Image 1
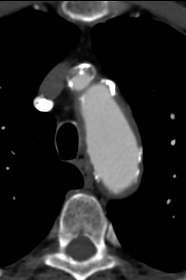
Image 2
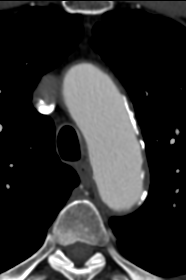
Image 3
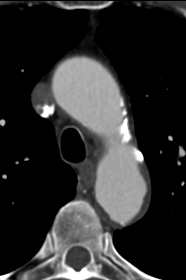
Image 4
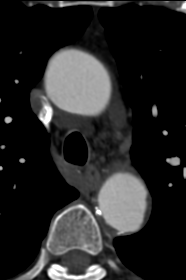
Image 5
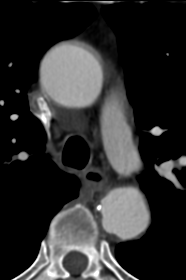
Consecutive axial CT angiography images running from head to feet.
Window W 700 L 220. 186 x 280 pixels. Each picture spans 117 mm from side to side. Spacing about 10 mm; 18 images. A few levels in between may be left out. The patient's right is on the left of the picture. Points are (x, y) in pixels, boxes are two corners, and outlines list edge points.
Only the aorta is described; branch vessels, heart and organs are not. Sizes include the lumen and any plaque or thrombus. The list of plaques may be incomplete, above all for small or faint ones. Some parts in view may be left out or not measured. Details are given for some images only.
Image 1. Aortic arch outline (79, 63) (90, 63) (99, 77) (114, 83) (118, 98) (130, 111) (135, 123) (142, 145) (142, 172) (138, 187) (128, 196) (107, 197) (96, 185) (94, 174) (84, 161) (82, 122) (74, 107) (74, 96) (66, 85) (67, 73): mild dilatation, cut lengthwise, about 36 mm wide. Patent lumen: (111, 145). Non-calcified plaque or thrombus: (77, 106); (126, 192). Calcified plaque: (70, 84); (83, 65); (112, 87).
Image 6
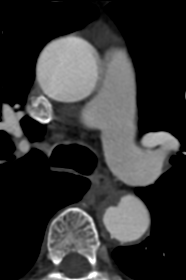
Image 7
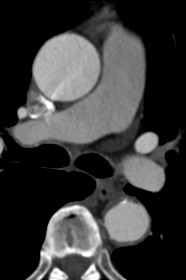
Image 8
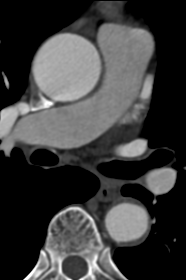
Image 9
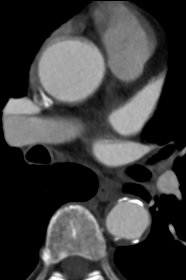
Image 8. Ascending aorta outline (64, 33) (80, 36) (95, 48) (99, 59) (99, 73) (93, 87) (86, 94) (71, 101) (54, 101) (37, 85) (33, 74) (33, 62) (37, 53) (47, 41) (56, 35): wider than usual, measuring 44 by 41 mm. Descending thoracic aorta outline (120, 198) (133, 198) (137, 200) (142, 205) (146, 214) (146, 228) (143, 233) (127, 241) (117, 241) (110, 235) (106, 227) (108, 209) (115, 200): no aneurysm, dissection or stenosis, about 27 mm across. Non-calcified plaque or thrombus: (126, 200), along the anterior wall.
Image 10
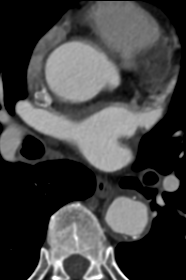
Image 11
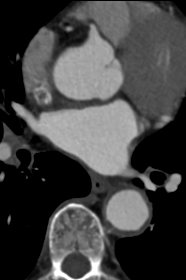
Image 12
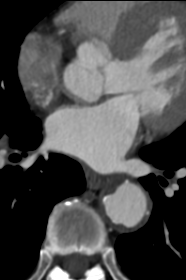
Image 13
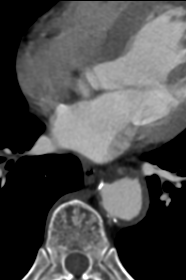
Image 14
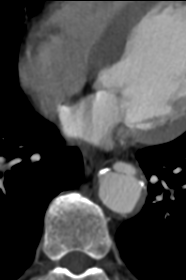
Image 13. Descending thoracic aorta outline (114, 168) (127, 168) (134, 171) (143, 179) (146, 186) (148, 207) (139, 219) (130, 223) (116, 223) (110, 220) (99, 205) (98, 185) (103, 176): wider than usual, about 32 mm wide, cut at a slant. Patent lumen: (122, 199). Non-calcified plaque or thrombus: (115, 175), on the anterior side. Calcified plaque: (100, 186), on the right anterior side.
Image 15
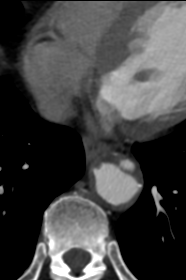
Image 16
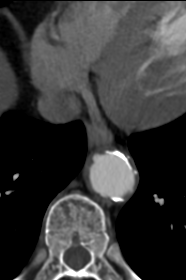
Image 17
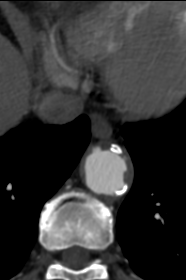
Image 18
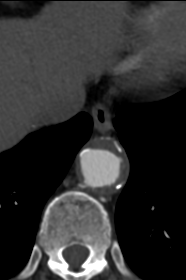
Image 17. Descending thoracic aorta outline (102, 140) (110, 140) (120, 144) (133, 165) (132, 178) (128, 188) (121, 194) (113, 197) (101, 196) (95, 192) (84, 180) (80, 171) (81, 158) (84, 153) (92, 144): dilated, diameter about 35 mm. Patent lumen: (104, 172). Non-calcified plaque or thrombus: (104, 145), along the right anterior wall; (128, 175), on the left side. Calcified plaque: (113, 150), on the left anterior side; (119, 192), along the left posterior wall.
Conclusion:
Dilatation of the descending thoracic aorta, seen from images 14 to 17. Mild dilatation of the ascending aorta and aortic arch, seen from images 1 to 11. No dissection or stenosis on these images. Calcified and non-calcified wall material.